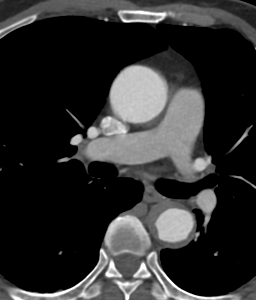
Transverse CT angiogram image through the chest.
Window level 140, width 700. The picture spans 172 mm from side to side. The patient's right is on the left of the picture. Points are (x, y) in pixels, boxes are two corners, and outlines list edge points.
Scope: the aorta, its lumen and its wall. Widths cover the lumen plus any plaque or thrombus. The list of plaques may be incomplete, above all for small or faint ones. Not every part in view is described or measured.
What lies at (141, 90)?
Contrast-filled lumen of the ascending aorta.
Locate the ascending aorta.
(110, 66)-(166, 122).
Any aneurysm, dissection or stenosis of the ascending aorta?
Borderline calibre; not dissected or narrowed.
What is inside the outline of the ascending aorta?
Contrast-filled lumen: about 330 HU.
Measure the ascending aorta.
Measuring 39 by 38 mm.
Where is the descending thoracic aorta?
(148, 201)-(194, 245).
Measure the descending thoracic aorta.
Measuring 34 by 29 mm.
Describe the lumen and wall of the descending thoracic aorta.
Contrast-filled lumen: outline (171, 208) (187, 211) (191, 215) (193, 221) (191, 230) (186, 238) (173, 242) (159, 238) (158, 229) (155, 225) (159, 216) (164, 211), 60% of the cross-section. Wall thickening: outline (160, 201) (176, 201) (186, 208) (171, 207) (164, 210) (154, 223) (157, 229) (156, 237) (149, 228) (148, 210), on the right anterior side; outline (192, 230) (193, 233) (190, 240) (180, 245) (165, 245) (157, 240) (160, 239) (173, 243) (181, 241) (186, 239), along the posterior wall.
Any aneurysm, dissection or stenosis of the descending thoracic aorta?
Non-enhancing wall thickening beside the lumen.